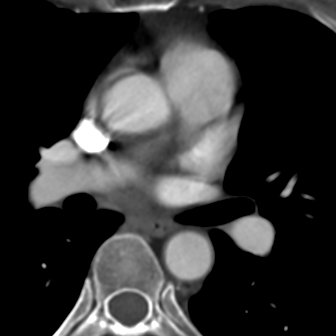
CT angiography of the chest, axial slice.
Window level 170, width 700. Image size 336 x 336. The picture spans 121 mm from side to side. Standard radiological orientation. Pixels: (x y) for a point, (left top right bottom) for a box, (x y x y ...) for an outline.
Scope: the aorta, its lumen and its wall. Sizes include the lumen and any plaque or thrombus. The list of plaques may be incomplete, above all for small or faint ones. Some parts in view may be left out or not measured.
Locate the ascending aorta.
Outline (132 76 145 76 164 91 168 100 168 117 156 127 121 132 111 128 104 119 104 105 108 92 119 81).
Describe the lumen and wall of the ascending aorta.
Contrast-filled lumen: about 340 HU.
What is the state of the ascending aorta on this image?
Single lumen, without aneurysm or stenosis.
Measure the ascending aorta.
24 x 20 mm.
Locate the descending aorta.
Outline (182 231 199 233 210 246 209 268 197 279 179 279 165 263 167 243).
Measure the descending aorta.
Measuring 18 by 17 mm.
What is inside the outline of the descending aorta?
Contrast-filled lumen: about 290 HU.
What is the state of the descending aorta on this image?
No aneurysm, dissection or stenosis.